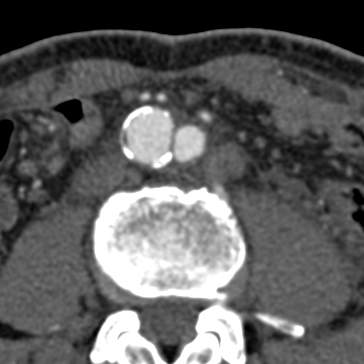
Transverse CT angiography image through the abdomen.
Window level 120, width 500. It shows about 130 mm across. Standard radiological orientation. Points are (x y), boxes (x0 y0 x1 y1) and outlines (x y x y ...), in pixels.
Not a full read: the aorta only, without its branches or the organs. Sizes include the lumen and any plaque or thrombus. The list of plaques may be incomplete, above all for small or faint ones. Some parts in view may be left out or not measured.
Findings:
Abdominal aorta (121 105 202 168): dissection, with two lumens, measuring 30 by 22 mm. True lumen: outline (183 126 194 126 202 134 202 150 191 159 180 161 173 154 173 146 175 134), on the left side. False lumen: outline (153 111 170 118 170 142 161 153 144 163 134 157 126 129 134 119), on the right side, about 260 HU. Non-calcified plaque or thrombus: (174 164), on the left posterior side; outline (172 111 187 115 193 123 175 130 170 116), on the left anterior side. Calcified plaque: (129 154), on the right side; (132 115), on the right anterior side; (167 157), on the posterior side.
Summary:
Dissection of the abdominal aorta. Aortic wall calcification.